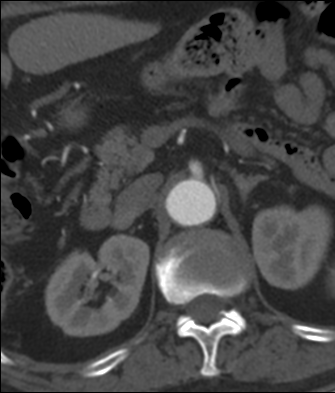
CT angiogram of the aorta, axial slice.
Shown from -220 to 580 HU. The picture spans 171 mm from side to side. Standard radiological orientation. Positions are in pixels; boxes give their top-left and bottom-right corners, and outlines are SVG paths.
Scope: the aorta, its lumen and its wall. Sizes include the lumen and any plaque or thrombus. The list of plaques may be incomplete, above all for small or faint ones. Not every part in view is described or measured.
Aorta:
Aorta x1=165 y1=177 x2=215 y2=226: not aneurysmal, dissected or narrowed, measuring 26 by 25 mm. Patent lumen: near 360 HU.
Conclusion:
No aneurysm, dissection or stenosis here.